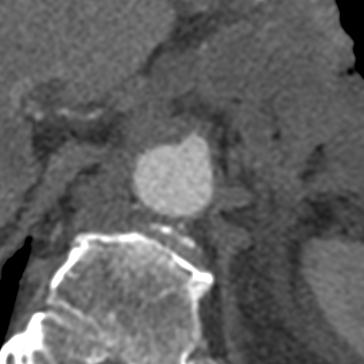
CT angiogram of the aorta, axial slice.
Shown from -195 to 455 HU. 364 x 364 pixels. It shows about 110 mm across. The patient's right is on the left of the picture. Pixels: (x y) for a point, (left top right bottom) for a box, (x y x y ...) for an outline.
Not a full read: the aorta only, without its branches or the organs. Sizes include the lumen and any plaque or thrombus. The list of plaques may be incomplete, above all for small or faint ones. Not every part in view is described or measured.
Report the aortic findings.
[{"segment": "aorta", "location": "(137 137 211 213)", "finding": "not aneurysmal, dissected or narrowed", "size": "diameter about 23 mm", "contrast-filled lumen": "about 250 HU"}]